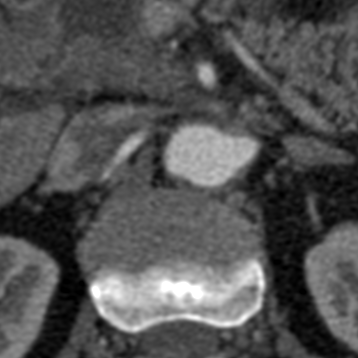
Transverse CT angiography image through the abdomen.
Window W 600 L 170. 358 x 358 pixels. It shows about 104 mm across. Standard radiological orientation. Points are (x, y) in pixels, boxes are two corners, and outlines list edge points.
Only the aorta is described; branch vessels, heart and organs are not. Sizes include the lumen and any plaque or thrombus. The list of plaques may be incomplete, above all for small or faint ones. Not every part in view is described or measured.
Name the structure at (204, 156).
Lumen of the abdominal aorta.
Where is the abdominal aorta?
Outline (183, 128) (219, 128) (240, 145) (244, 166) (228, 189) (188, 193) (174, 182) (167, 165) (167, 149).
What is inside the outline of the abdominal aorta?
Lumen: outline (183, 128) (212, 128) (232, 137) (244, 151) (244, 163) (219, 184) (200, 184) (169, 170) (167, 149), about 270 HU. Non-calcified wall material: outline (174, 174) (182, 174) (200, 185) (219, 185) (233, 175) (236, 180) (219, 193) (188, 193) (174, 182), along the posterior wall.
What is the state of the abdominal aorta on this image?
Single lumen, without aneurysm or stenosis.
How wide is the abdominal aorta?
23 x 19 mm.